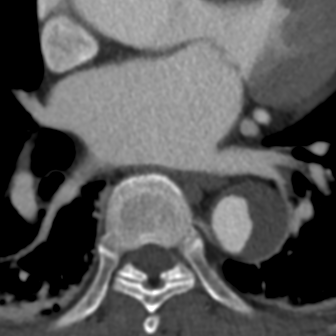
Transverse CT angiography image through the chest.
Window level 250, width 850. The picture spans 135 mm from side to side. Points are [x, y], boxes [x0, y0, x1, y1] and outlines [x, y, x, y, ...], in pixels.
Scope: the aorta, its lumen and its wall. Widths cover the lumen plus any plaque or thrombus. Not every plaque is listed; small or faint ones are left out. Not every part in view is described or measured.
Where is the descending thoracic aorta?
[206, 179, 288, 260].
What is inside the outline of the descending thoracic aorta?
Patent lumen: outline [229, 196, 241, 197, 245, 201, 251, 222, 248, 238, 239, 252, 226, 250, 212, 228, 214, 209], on the right side, 30% of the cross-section, about 390 HU. Wall thickening: [269, 218], nearly circumferential.
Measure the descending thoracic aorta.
Diameter about 33 mm.
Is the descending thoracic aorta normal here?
Non-enhancing thickening of the wall that narrows the lumen.